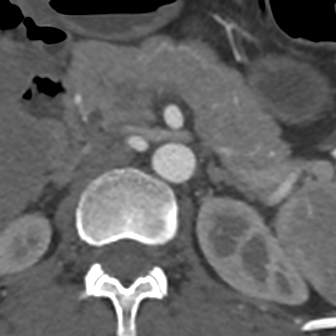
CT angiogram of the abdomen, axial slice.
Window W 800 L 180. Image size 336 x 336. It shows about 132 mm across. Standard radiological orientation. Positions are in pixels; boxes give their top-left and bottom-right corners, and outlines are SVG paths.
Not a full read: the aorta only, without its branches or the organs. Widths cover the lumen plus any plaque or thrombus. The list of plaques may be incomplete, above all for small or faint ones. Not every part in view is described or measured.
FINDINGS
Abdominal aorta x1=154 y1=145 x2=194 y2=180: no aneurysm, dissection or stenosis, 16 x 14 mm. Patent lumen: near 370 HU.
IMPRESSION
No aneurysm, dissection or stenosis here.